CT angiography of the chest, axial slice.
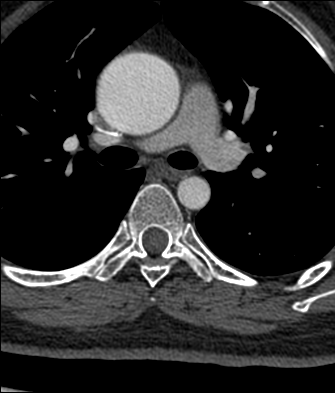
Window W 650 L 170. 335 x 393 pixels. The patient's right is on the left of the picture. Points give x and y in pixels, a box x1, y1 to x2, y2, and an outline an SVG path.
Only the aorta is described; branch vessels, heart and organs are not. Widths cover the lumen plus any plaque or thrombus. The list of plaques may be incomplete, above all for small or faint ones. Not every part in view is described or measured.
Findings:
Ascending aorta x1=97 y1=52 x2=181 y2=134: aneurysm.
Descending aorta x1=178 y1=177 x2=209 y2=209: not aneurysmal, dissected or narrowed. Contrast-filled lumen: near 280 HU.
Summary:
Aneurysm of the ascending aorta.